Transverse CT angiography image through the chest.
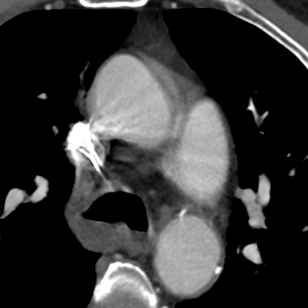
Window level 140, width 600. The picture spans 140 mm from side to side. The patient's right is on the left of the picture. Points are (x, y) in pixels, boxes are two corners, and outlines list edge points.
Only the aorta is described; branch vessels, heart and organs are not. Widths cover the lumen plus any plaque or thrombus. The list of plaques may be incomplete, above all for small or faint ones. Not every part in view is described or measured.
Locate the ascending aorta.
Outline (117, 56) (131, 56) (142, 63) (168, 99) (168, 133) (155, 143) (130, 141) (122, 136) (114, 136) (93, 116) (93, 85) (102, 70).
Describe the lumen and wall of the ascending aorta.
Lumen: near 250 HU.
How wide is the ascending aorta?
About 33 mm wide, cut at a slant.
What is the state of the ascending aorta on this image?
No dissection or stenosis seen; the true width is hard to judge on this cut.
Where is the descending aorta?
Outline (179, 215) (198, 218) (213, 233) (218, 248) (216, 265) (219, 268) (219, 275) (210, 278) (193, 292) (173, 291) (158, 273) (157, 254) (160, 235).
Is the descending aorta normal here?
No aneurysm, dissection or stenosis.
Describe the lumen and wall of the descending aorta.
Lumen: about 240 HU. Wall calcification: (217, 270), along the left posterior wall.
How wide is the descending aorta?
Short axis about 29 mm (oblique cut).